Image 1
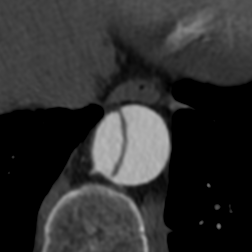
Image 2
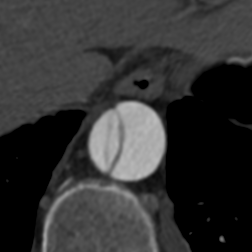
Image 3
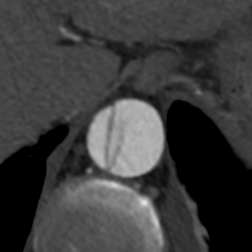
Axial CT angiogram series of the aorta from top to bottom.
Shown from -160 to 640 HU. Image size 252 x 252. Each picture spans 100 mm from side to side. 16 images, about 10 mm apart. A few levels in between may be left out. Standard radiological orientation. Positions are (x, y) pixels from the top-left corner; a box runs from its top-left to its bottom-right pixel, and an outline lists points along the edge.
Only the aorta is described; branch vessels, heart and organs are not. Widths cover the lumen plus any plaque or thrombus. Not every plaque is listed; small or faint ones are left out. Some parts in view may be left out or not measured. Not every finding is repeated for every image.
Image 2. Aorta (89, 102)-(164, 180): dissected, with a true and a false lumen, about 31 mm across. True lumen: (104, 136), on the right side. False lumen: (143, 146), on the left side, near 380 HU.
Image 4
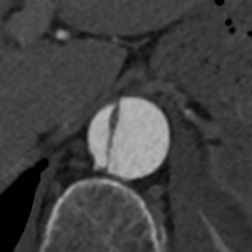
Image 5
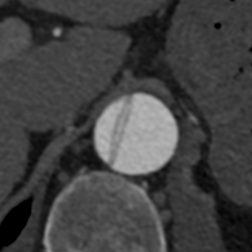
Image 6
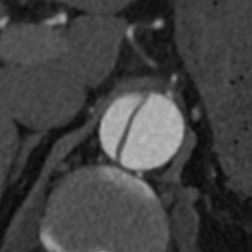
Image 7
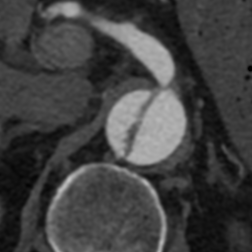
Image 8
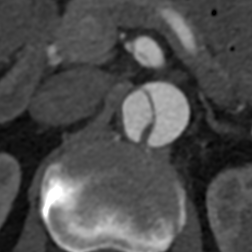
Image 8. Abdominal aorta (123, 83)-(187, 146): dissected, with a true and a false lumen, measuring 27 by 25 mm. True lumen: (137, 112), along the right wall. False lumen: (171, 111), along the left wall, near 370 HU.
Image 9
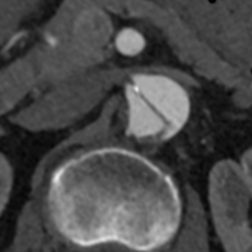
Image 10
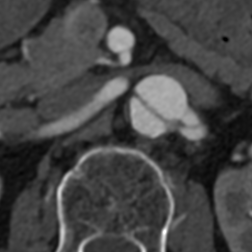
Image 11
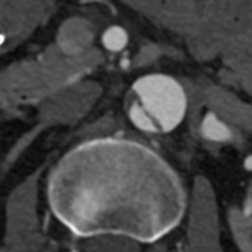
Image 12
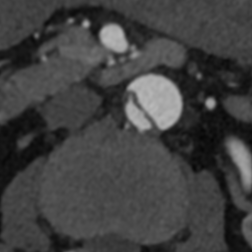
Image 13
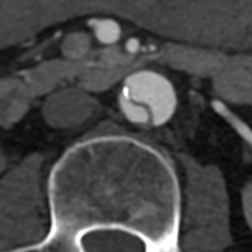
Image 13. Abdominal aorta (121, 71)-(174, 124): dissection, with two lumens, 23 x 21 mm. True lumen: (133, 112), on the right posterior side. False lumen: (156, 92), along the left anterior wall, near 380 HU. Calcified plaque: (125, 91), on the right side.
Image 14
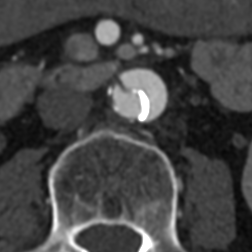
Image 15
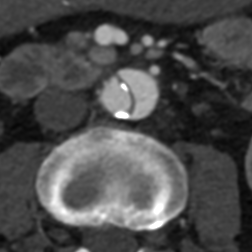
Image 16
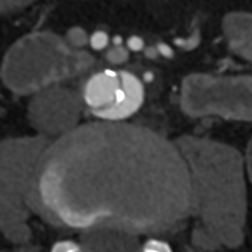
Image 16. Abdominal aorta (82, 71)-(142, 119): dissection, with two lumens, measuring 24 by 19 mm. True lumen: (100, 89), on the right side. False lumen: (133, 95), on the left side, about 380 HU. Calcified plaque: (110, 73), on the anterior side; (120, 95).
Impression:
Dissection of the aorta, seen from images 1 to 16, widest on image 5 (short axis about 32 mm). Aortic wall calcification.